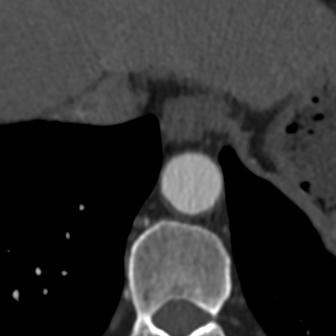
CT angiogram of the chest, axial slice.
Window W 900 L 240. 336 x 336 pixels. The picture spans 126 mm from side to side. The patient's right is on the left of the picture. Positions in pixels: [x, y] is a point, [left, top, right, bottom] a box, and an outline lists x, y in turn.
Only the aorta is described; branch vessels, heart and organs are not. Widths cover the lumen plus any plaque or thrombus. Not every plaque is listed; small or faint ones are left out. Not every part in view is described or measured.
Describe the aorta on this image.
Descending thoracic aorta: [161, 153, 219, 213]
- finding: not aneurysmal, dissected or narrowed
- size: diameter about 22 mm